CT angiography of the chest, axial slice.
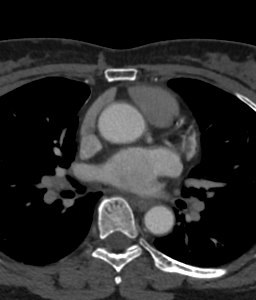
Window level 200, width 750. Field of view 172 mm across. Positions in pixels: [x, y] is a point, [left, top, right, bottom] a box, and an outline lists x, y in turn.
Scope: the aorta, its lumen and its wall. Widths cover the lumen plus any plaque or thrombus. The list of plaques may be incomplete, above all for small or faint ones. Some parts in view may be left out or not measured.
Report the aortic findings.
Ascending aorta: [99, 103, 144, 142]
- finding: unremarkable
- size: short axis about 27 mm (oblique cut)
- contrast-filled lumen: near 280 HU
Descending aorta: [145, 206, 172, 233]
- finding: unremarkable
- size: about 19 mm across